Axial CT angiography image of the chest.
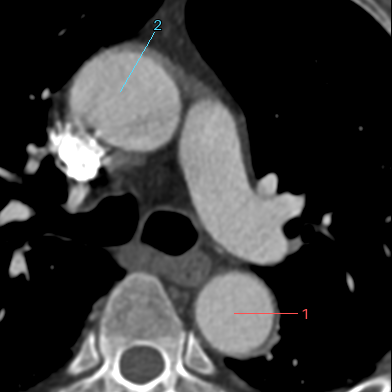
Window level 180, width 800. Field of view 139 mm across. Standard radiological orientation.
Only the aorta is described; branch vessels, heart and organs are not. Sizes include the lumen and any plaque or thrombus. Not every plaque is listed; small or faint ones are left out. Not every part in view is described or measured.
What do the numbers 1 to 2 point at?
1. Contrast-filled lumen of the descending thoracic aorta.
2. Contrast-filled lumen of the ascending aorta.
Borderline calibre of the ascending aorta.